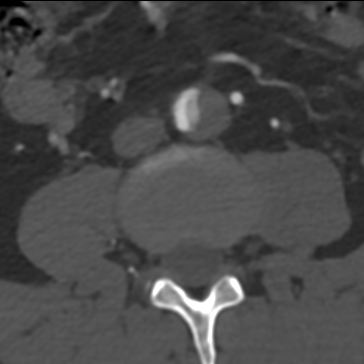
Axial CT angiography image of the abdomen.
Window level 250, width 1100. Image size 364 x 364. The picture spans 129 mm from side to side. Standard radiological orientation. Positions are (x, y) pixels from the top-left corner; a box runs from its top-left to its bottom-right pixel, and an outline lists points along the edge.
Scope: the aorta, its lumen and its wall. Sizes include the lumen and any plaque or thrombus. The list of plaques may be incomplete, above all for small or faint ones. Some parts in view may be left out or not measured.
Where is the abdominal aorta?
(174, 87)-(228, 137).
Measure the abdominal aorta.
Diameter about 19 mm.
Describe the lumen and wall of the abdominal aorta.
True lumen: (185, 111), on the right side, near 430 HU. False lumen: outline (199, 87) (215, 89) (228, 106) (226, 124) (209, 137) (197, 137) (188, 132) (199, 114), on the left side, about 60 HU.
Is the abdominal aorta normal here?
Dissected, with a true and a false lumen.